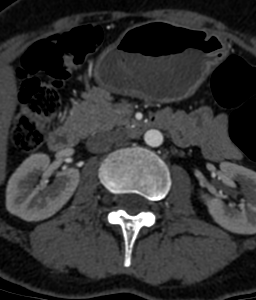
Transverse CT angiography image through the abdomen.
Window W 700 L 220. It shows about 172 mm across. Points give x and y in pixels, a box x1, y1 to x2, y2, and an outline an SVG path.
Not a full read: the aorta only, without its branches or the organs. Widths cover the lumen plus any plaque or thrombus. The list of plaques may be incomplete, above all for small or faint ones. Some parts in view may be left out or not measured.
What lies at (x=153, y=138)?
Lumen of the abdominal aorta.
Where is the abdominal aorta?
Outline M150 130H156L160 133L161 142L158 145H150L145 140V134Z.
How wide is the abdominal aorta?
12 x 11 mm.
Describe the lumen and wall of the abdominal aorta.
Lumen: about 350 HU.
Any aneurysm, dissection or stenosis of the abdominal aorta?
No aneurysm, dissection or stenosis.